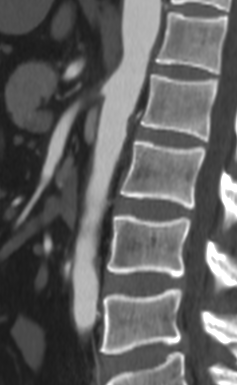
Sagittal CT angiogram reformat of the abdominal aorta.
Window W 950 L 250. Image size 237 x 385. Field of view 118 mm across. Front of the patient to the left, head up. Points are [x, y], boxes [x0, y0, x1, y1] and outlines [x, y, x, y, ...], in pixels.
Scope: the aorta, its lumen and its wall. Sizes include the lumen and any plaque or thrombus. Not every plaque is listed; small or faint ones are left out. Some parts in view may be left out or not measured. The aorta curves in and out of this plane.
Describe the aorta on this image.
Aorta from the descending thoracic part to the abdominal part outline [120, 0, 164, 0, 163, 18, 96, 227, 93, 266, 101, 279, 101, 316, 90, 328, 89, 343, 77, 343, 77, 330, 67, 310, 70, 272, 93, 171, 105, 98, 102, 85, 124, 53, 122, 19, 117, 18]: single lumen, without aneurysm or stenosis, only partly in this plane. Non-calcified wall material: [71, 298]; [85, 335].